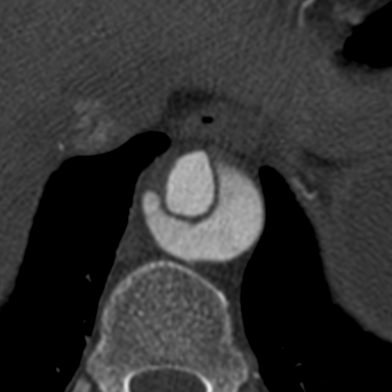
CT angiography of the aorta, axial slice.
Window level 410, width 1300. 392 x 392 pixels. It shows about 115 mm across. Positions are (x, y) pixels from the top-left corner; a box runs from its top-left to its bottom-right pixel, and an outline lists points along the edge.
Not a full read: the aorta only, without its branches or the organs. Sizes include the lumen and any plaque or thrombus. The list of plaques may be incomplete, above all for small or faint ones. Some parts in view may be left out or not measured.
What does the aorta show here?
Aorta (142, 151)-(264, 262): dissection, about 33 mm across. True lumen: (194, 177), on the right anterior side. False lumen: (221, 235), near 560 HU.